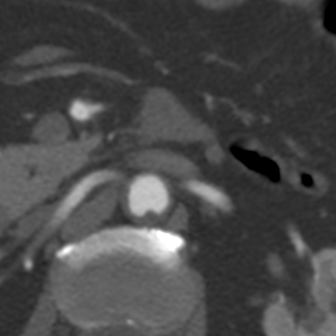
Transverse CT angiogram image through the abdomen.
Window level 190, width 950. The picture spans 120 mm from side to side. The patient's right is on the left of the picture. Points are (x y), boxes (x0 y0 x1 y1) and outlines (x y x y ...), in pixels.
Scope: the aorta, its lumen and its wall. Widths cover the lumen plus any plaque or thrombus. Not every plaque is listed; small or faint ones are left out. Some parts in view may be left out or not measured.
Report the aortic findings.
[{"segment": "abdominal aorta", "location": "(130 175 166 214)", "finding": "single lumen, without aneurysm or stenosis", "size": "about 14 mm across", "contrast-filled lumen": "near 430 HU"}]